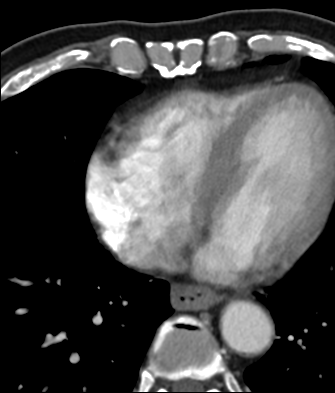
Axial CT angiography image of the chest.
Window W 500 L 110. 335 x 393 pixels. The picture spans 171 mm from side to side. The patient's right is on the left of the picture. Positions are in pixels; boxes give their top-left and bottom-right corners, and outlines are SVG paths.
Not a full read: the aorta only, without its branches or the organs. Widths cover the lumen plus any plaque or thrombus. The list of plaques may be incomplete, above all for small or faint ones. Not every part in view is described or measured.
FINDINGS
Descending aorta x1=223 y1=303 x2=275 y2=355: no aneurysm, dissection or stenosis, about 28 mm across. Non-calcified wall material: outline M258 305H262L271 314L274 320L275 338L265 351L251 355L250 352L259 350L267 344L271 332L267 318L257 307Z, along the left wall, near 70 HU.
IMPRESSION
No aneurysm, dissection or stenosis here. Atherosclerosis, with non-calcified plaque or thrombus.